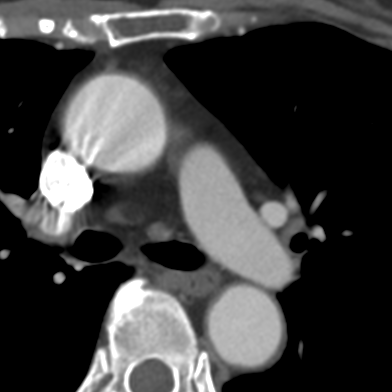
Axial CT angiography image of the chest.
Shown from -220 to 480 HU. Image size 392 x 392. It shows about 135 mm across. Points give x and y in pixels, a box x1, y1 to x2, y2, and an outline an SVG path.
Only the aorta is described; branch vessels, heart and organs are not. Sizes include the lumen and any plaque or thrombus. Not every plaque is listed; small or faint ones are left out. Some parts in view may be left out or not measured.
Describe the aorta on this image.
Ascending aorta x1=66 y1=75 x2=164 y2=171: not aneurysmal, dissected or narrowed, diameter about 34 mm. Contrast-filled lumen: about 300 HU.
Descending aorta x1=210 y1=287 x2=279 y2=364: no aneurysm, dissection or stenosis, measuring 27 by 24 mm.